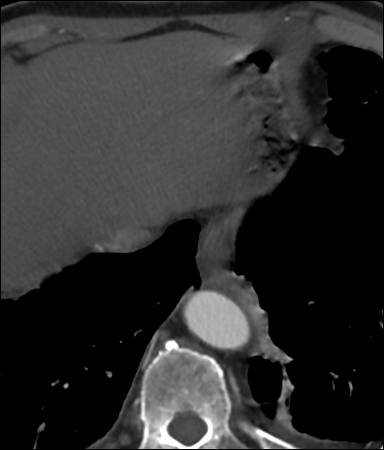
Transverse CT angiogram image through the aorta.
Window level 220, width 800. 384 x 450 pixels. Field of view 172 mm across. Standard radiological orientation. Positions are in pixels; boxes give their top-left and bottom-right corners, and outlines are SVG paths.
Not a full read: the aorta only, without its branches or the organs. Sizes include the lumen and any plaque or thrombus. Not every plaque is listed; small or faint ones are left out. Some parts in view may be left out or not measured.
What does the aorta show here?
Aorta: outline M201 291L219 294L240 310L245 318L248 333L239 345L219 347L202 339L189 326L186 308L192 297Z
- finding: unremarkable
- size: about 21 mm wide, cut at a slant